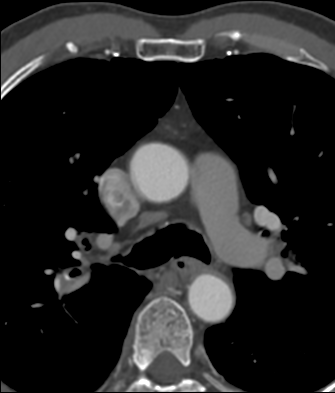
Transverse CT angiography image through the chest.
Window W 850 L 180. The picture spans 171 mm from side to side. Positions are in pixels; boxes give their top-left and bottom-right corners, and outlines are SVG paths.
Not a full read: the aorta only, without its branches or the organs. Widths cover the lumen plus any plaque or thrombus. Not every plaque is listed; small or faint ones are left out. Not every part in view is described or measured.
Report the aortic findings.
Ascending aorta outline M152 144L164 145L172 149L184 161L186 168L184 185L176 194L168 198L148 197L136 181L134 158L142 148Z: single lumen, without aneurysm or stenosis, 30 x 26 mm.
Descending aorta outline M201 276H212L220 280L230 293V306L217 319H205L191 307V286Z: single lumen, without aneurysm or stenosis, about 22 mm across.